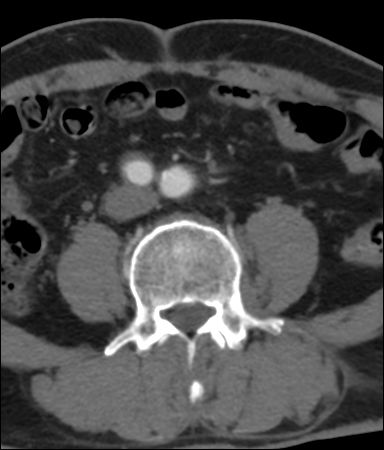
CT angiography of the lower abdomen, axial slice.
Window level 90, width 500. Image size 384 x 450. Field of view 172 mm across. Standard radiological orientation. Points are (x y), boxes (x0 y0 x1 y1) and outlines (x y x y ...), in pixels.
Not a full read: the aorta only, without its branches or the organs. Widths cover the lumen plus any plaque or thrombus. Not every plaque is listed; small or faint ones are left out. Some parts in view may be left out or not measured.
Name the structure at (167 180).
Patent lumen of the left iliac artery.
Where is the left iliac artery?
(167 180).
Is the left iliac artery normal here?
No dissection or stenosis seen.